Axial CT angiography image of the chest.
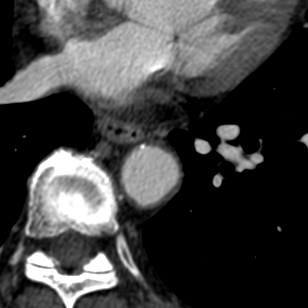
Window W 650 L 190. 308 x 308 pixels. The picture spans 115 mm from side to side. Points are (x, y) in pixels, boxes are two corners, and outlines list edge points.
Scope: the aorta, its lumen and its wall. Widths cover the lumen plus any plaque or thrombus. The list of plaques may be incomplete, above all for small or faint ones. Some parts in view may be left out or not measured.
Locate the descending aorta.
Outline (139, 146) (161, 150) (175, 162) (177, 168) (175, 183) (152, 202) (137, 201) (126, 191) (122, 180) (124, 165).
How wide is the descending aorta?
About 20 mm across.
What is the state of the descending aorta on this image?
Not aneurysmal, dissected or narrowed.
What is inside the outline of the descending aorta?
Contrast-filled lumen: about 280 HU. Calcified plaque: (142, 146), along the anterior wall.